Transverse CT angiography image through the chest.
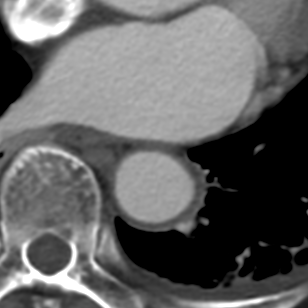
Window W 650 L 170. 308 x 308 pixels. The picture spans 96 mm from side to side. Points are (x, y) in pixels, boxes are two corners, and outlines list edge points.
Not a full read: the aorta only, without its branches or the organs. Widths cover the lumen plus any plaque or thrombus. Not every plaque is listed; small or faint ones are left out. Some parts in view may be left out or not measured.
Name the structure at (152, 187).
Lumen of the descending thoracic aorta.
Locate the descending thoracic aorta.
(115, 152)-(193, 222).
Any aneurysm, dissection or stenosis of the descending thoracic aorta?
Single lumen, without aneurysm or stenosis.
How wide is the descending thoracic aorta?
Measuring 25 by 22 mm.
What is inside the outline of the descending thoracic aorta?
Lumen: about 250 HU.